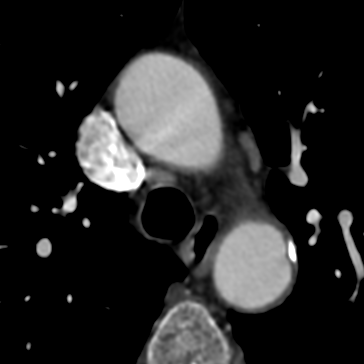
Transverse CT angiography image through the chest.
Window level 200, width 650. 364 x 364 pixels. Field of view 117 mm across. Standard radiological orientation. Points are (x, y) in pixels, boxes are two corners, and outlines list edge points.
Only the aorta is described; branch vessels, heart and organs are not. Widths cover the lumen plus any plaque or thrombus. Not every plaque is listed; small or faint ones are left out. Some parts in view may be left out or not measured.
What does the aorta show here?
Ascending aorta (118, 55)-(219, 165): not aneurysmal, dissected or narrowed, short axis about 29 mm (oblique cut).
Descending thoracic aorta (216, 225)-(294, 307): single lumen, without aneurysm or stenosis, about 24 mm wide, cut at a slant. Wall calcification: (292, 254), along the left wall.